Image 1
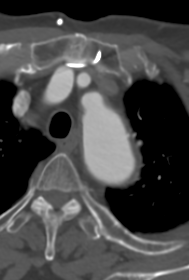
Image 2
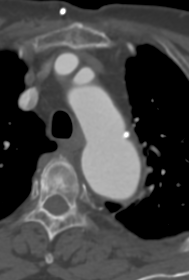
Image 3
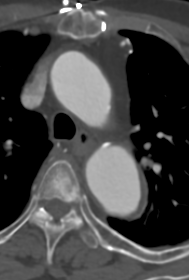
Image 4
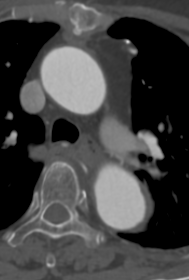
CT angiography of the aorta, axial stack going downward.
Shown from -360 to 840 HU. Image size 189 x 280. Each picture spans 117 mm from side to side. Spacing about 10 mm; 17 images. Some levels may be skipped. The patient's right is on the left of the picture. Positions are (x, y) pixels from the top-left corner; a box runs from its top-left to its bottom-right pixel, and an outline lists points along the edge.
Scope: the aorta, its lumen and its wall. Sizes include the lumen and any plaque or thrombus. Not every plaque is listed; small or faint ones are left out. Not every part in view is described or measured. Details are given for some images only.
Image 4. Ascending aorta outline (63, 46) (79, 48) (97, 63) (104, 80) (104, 96) (99, 107) (93, 112) (77, 113) (65, 108) (43, 86) (41, 78) (43, 60) (53, 49): slightly wide (borderline), with no dissection or stenosis, short axis about 35 mm (oblique cut). Descending aorta outline (105, 165) (116, 165) (130, 173) (138, 182) (140, 192) (143, 196) (143, 217) (134, 226) (127, 229) (118, 229) (106, 224) (97, 210) (95, 183) (99, 171): not aneurysmal, dissected or narrowed, about 30 mm wide, cut at a slant.
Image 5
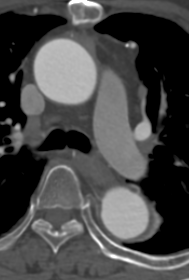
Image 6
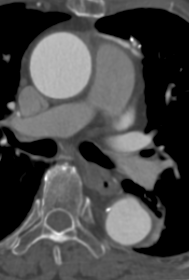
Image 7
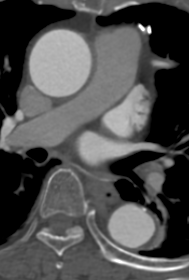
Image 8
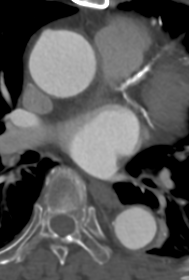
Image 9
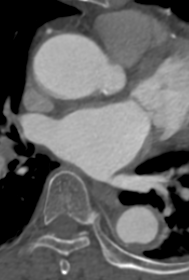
Image 7. Proximal ascending aorta outline (55, 30) (65, 30) (75, 33) (86, 44) (89, 52) (89, 68) (85, 80) (74, 92) (67, 95) (51, 95) (43, 92) (32, 80) (30, 72) (30, 57) (33, 48) (45, 34): wider than usual, about 40 mm across. Descending aorta outline (128, 204) (146, 207) (147, 214) (154, 224) (152, 235) (137, 247) (128, 247) (121, 244) (111, 236) (109, 231) (109, 221) (113, 212): no aneurysm, dissection or stenosis, 28 x 27 mm.
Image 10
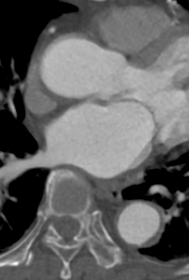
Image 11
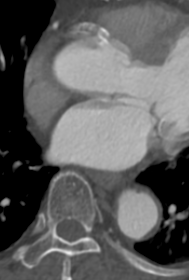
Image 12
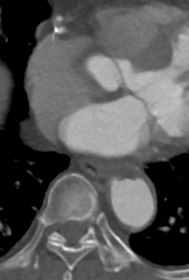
Image 11. Descending aorta outline (126, 191) (148, 193) (156, 206) (157, 218) (155, 223) (139, 238) (128, 236) (121, 230) (118, 224) (118, 200): no aneurysm, dissection or stenosis, 30 x 25 mm.
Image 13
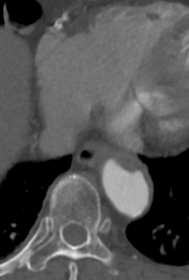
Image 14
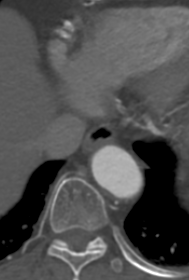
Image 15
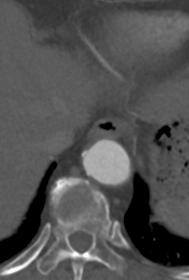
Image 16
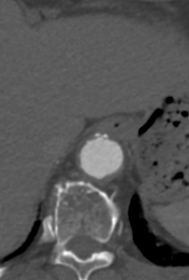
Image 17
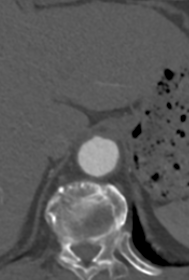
Image 15. Aorta outline (100, 140) (114, 141) (125, 151) (129, 160) (129, 172) (125, 180) (119, 183) (103, 183) (86, 172) (82, 152): not aneurysmal, dissected or narrowed, about 26 mm wide, cut at a slant.
Impression:
Mild dilatation of the proximal ascending aorta and descending aorta, seen from images 3 to 8. No dissection or stenosis on these images. Atherosclerosis, with calcified and non-calcified wall material.